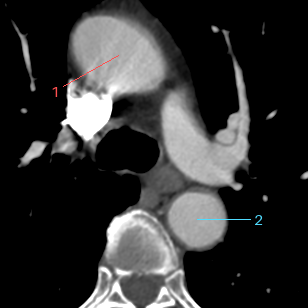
Transverse CT angiography image through the chest.
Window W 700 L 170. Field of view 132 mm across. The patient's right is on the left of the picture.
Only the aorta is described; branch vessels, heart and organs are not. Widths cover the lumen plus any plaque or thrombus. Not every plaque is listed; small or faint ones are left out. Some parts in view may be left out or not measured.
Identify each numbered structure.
1. Lumen of the ascending aorta.
2. Lumen of the descending thoracic aorta.
No aneurysm, dissection or stenosis here.